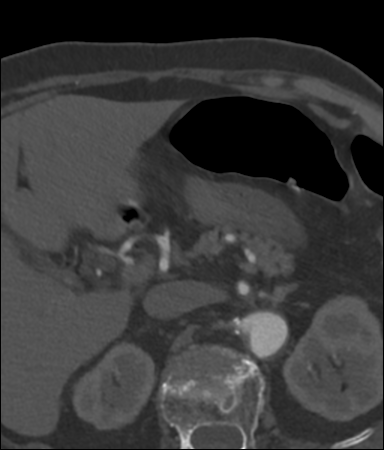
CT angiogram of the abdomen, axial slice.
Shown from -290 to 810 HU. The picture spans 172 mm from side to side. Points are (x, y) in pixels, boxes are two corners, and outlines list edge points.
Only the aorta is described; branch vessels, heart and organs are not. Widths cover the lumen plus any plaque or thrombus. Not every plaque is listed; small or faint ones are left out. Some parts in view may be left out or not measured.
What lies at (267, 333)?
Lumen of the abdominal aorta.
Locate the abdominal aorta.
Outline (256, 314) (275, 315) (288, 330) (288, 340) (284, 347) (270, 359) (261, 359) (247, 351) (234, 332) (234, 323) (237, 320) (244, 320).
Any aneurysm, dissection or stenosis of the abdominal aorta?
Single lumen, without aneurysm or stenosis.
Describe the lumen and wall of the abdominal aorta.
Lumen: (267, 333), about 370 HU. Non-calcified plaque or thrombus: outline (242, 330) (249, 333) (251, 351) (247, 351) (240, 342), on the right side.
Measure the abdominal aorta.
24 x 20 mm.